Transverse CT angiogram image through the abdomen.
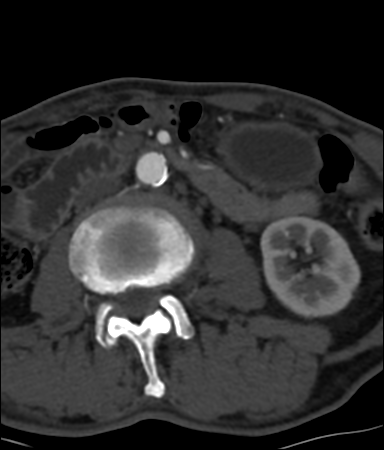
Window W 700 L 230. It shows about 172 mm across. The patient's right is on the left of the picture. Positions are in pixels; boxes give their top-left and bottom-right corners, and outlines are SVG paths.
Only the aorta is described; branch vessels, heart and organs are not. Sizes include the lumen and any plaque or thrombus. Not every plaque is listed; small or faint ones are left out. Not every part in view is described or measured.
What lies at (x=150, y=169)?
Lumen of the abdominal aorta.
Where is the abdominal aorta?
x1=137 y1=153 x2=168 y2=186.
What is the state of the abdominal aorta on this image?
Single lumen, without aneurysm or stenosis.
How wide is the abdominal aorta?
Measuring 16 by 14 mm.
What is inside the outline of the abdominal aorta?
Lumen: near 350 HU. Wall calcification: (x=162, y=180), on the left posterior side.